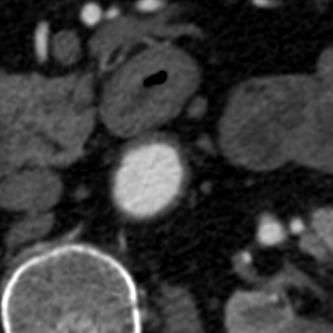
Transverse CT angiography image through the abdomen.
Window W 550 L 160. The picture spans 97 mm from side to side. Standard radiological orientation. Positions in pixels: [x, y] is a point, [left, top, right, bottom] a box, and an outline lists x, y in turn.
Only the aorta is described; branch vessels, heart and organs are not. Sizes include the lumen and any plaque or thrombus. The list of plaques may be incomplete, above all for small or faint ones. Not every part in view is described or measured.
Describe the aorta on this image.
Abdominal aorta: outline [143, 135, 166, 137, 185, 158, 185, 187, 178, 201, 159, 215, 132, 215, 115, 198, 115, 172, 120, 158]
- finding: not aneurysmal, dissected or narrowed
- size: 25 x 21 mm
- non-calcified plaque or thrombus: [146, 139], on the anterior side